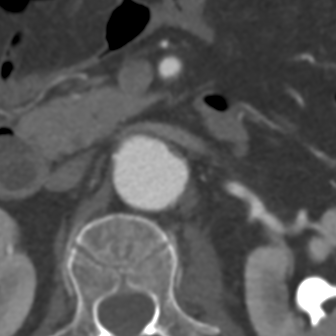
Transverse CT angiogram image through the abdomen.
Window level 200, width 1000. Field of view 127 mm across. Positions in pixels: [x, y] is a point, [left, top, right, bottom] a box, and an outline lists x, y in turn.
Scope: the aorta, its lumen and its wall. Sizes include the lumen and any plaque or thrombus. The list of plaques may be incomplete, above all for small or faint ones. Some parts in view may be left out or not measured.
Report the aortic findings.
Abdominal aorta [113, 135, 188, 209]: mildly dilated, diameter about 29 mm.